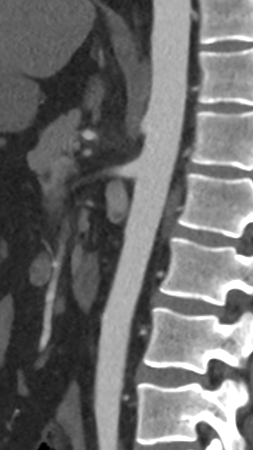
CT angiogram of the abdomen, sagittal view.
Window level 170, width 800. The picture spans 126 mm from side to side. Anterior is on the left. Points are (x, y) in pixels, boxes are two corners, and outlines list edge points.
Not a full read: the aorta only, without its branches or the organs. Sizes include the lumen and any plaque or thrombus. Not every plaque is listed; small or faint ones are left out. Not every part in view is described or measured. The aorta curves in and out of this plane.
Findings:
Aorta from the descending thoracic part to the abdominal part outline (153, 0) (184, 0) (186, 4) (188, 44) (182, 124) (167, 193) (129, 319) (117, 417) (97, 417) (96, 384) (102, 324) (125, 244) (126, 226) (132, 210) (137, 179) (128, 174) (126, 168) (140, 156) (144, 149) (146, 136) (141, 122) (148, 110) (152, 93): unremarkable, up to about 19 mm wide on this picture.
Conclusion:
Normal aorta here.